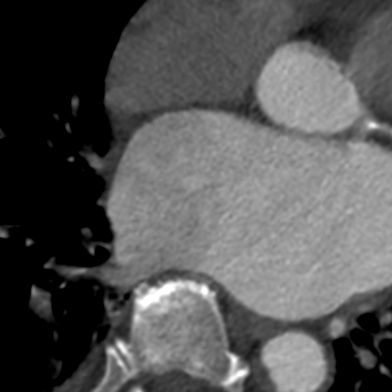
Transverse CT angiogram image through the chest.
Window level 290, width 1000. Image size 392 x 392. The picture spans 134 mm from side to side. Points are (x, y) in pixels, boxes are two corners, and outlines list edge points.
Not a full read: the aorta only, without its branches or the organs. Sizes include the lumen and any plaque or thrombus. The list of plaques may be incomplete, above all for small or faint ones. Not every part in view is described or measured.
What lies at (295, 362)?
Contrast-filled lumen of the descending thoracic aorta.
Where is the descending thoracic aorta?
(254, 327)-(330, 391).
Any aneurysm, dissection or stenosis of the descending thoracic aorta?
Single lumen, without aneurysm or stenosis.
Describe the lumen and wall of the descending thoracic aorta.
Contrast-filled lumen: (295, 362), near 450 HU. Non-calcified plaque or thrombus: (263, 376), along the right posterior wall.
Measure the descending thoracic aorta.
Partly outside the picture.